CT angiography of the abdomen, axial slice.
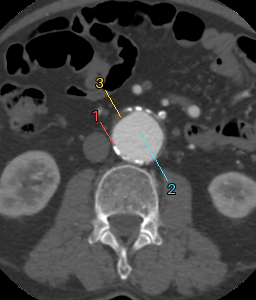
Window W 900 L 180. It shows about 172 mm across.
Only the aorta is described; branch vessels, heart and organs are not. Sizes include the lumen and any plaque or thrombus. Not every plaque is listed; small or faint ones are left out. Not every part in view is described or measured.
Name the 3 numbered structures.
1. Wall calcification in the abdominal aorta.
2. Lumen of the abdominal aorta.
3. Non-calcified wall material in the abdominal aorta.
Aneurysm of the abdominal aorta. Calcified plaque and non-calcified plaque or thrombus.